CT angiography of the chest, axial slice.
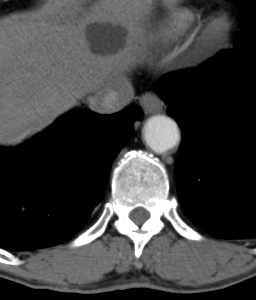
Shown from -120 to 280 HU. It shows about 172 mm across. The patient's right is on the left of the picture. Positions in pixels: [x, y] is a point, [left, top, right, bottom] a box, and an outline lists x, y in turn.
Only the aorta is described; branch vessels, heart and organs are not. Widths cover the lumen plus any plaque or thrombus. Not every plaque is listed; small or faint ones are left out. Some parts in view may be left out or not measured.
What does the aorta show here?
Descending aorta: [142, 116, 179, 154]
- finding: single lumen, without aneurysm or stenosis
- size: about 26 mm across
- non-calcified plaque or thrombus: outline [176, 144, 177, 147, 172, 152, 167, 154, 162, 153], on the left posterior side, about 50 HU